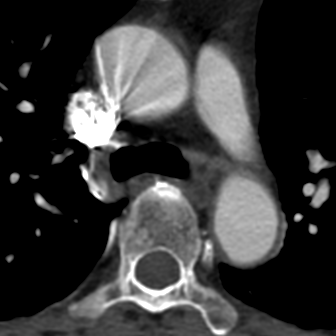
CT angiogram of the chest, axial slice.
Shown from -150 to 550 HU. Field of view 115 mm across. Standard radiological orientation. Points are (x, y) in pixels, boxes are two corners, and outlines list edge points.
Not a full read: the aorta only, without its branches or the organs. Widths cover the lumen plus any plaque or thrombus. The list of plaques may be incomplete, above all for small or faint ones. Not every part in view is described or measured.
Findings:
Ascending aorta (95, 25)-(190, 116): single lumen, without aneurysm or stenosis, about 28 mm wide, cut at a slant.
Descending thoracic aorta (214, 173)-(286, 266): no aneurysm, dissection or stenosis, about 25 mm wide, cut at a slant. Non-calcified plaque or thrombus: outline (280, 218) (286, 221) (282, 246) (274, 256) (268, 257) (267, 252) (277, 237), on the left posterior side.
Impression:
No aneurysm, dissection or stenosis here. Atherosclerosis, with non-calcified plaque or thrombus.